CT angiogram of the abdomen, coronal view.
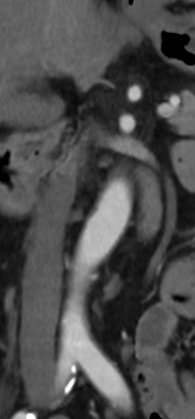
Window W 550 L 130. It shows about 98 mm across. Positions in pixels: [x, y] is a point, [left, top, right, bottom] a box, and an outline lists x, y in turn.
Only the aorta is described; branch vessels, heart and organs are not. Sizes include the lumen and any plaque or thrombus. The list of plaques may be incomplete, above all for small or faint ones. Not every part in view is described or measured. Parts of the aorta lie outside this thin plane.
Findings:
Abdominal aorta outline [117, 174, 124, 174, 128, 177, 129, 186, 132, 188, 131, 192, 126, 193, 128, 198, 126, 221, 117, 238, 103, 256, 88, 266, 84, 273, 78, 273, 76, 266, 84, 233, 106, 191, 112, 186, 112, 177]: no aneurysm, dissection or stenosis, up to about 16 mm wide on this picture. Non-calcified wall material: [123, 179], near 90 HU.
Abdominal aorta outline [71, 303, 76, 303, 80, 311, 81, 323, 89, 341, 108, 364, 62, 358, 63, 320]: not aneurysmal, dissected or narrowed, only partly in this plane.
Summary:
No aneurysm, dissection or stenosis here. Atherosclerosis, with non-calcified plaque or thrombus.